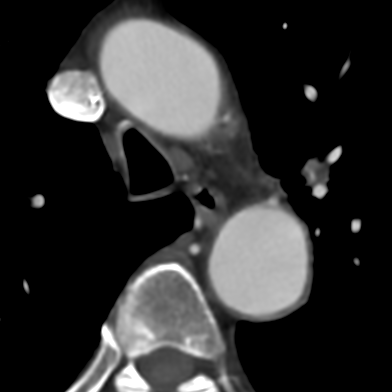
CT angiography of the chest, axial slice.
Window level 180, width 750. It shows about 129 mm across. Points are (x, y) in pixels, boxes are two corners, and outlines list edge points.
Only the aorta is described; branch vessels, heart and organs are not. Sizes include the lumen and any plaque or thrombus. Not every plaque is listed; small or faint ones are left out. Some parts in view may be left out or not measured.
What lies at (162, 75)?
Contrast-filled lumen of the ascending aorta.
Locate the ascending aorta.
(101, 21)-(218, 135).
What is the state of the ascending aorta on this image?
No aneurysm, dissection or stenosis.
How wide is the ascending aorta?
Short axis about 31 mm (oblique cut).
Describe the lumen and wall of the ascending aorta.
Contrast-filled lumen: near 350 HU.
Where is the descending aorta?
(211, 208)-(306, 314).
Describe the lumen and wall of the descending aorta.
Contrast-filled lumen: about 340 HU.
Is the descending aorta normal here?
Mildly dilated; no dissection or stenosis.
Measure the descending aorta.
Diameter about 34 mm.